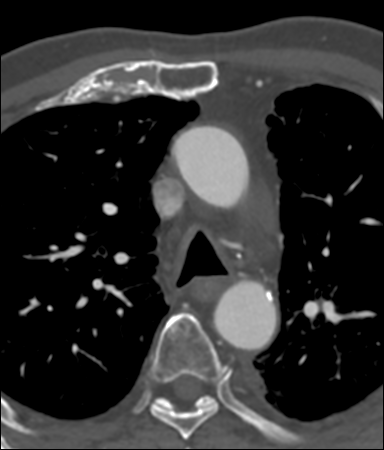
Axial CT angiogram image of the chest.
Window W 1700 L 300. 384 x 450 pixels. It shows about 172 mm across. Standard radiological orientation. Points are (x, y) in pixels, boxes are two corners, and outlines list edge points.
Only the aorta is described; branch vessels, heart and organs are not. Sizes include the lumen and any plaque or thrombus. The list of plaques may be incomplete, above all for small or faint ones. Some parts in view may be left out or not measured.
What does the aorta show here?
Ascending aorta outline (193, 128) (221, 129) (240, 145) (246, 160) (246, 185) (233, 204) (221, 206) (204, 200) (183, 177) (177, 164) (174, 146) (185, 132): no aneurysm, dissection or stenosis, about 29 mm wide, cut at a slant.
Descending thoracic aorta outline (240, 282) (255, 282) (273, 295) (275, 326) (269, 339) (260, 347) (237, 347) (216, 327) (215, 312) (222, 296): not aneurysmal, dissected or narrowed, diameter about 29 mm. Wall calcification: (269, 296), on the left anterior side.